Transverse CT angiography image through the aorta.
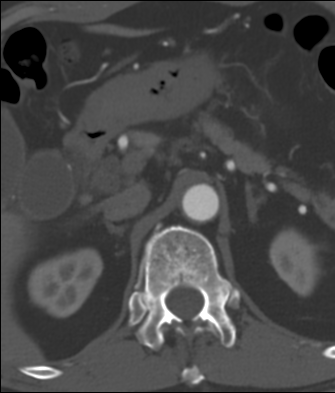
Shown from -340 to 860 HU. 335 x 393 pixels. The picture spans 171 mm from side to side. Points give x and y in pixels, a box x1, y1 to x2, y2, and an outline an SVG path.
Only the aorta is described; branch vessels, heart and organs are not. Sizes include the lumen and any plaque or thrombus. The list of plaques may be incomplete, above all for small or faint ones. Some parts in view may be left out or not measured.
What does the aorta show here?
Aorta: x1=183 y1=185 x2=218 y2=219
- finding: single lumen, without aneurysm or stenosis
- size: about 18 mm across
- patent lumen: about 480 HU